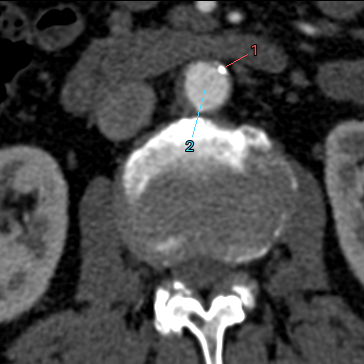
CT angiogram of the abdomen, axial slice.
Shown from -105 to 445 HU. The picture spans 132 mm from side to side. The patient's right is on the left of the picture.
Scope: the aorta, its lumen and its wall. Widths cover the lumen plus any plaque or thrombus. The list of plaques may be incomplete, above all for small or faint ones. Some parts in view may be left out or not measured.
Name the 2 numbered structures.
1. Wall calcification in the abdominal aorta.
2. Patent lumen of the abdominal aorta.
No aneurysm, dissection or stenosis here. Atherosclerosis, with calcified and non-calcified wall material.